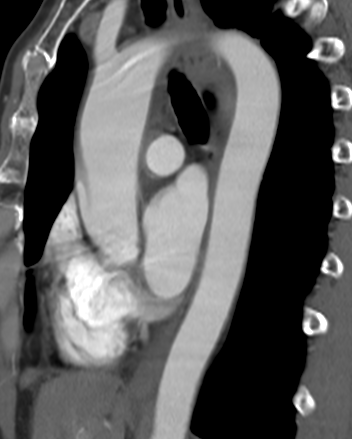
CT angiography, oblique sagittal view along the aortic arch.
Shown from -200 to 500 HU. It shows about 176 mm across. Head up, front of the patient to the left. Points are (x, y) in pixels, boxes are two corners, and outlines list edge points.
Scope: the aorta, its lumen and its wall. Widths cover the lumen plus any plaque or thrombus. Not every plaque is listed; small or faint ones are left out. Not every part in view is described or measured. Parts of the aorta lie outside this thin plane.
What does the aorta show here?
Aorta from the ascending part to the arch: outline (150, 36) (170, 39) (171, 36) (175, 41) (177, 36) (177, 44) (173, 43) (171, 51) (169, 46) (166, 61) (152, 88) (138, 179) (78, 164) (75, 161) (78, 131) (96, 67) (94, 53) (105, 43) (112, 42) (116, 48) (121, 48)
- finding: no aneurysm, dissection or stenosis
- size: greatest width here about 33 mm
Aorta from the arch to the descending thoracic part: outline (220, 30) (246, 35) (267, 55) (277, 76) (277, 121) (253, 201) (241, 276) (198, 380) (186, 434) (184, 438) (149, 438) (164, 363) (203, 265) (214, 188) (231, 126) (234, 75) (209, 44) (213, 33)
- finding: not aneurysmal, dissected or narrowed
- size: greatest width here about 23 mm